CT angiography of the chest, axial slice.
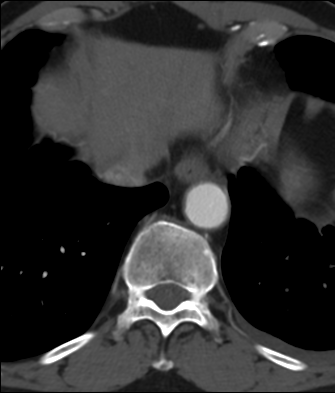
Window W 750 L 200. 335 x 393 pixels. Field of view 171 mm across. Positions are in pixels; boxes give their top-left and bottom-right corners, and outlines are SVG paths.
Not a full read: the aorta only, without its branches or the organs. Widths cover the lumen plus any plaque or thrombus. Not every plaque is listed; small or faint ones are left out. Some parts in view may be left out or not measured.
Findings:
Descending aorta x1=183 y1=183 x2=227 y2=227: not aneurysmal, dissected or narrowed, measuring 23 by 23 mm. Lumen: near 350 HU.
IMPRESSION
No aneurysm, dissection or stenosis here.